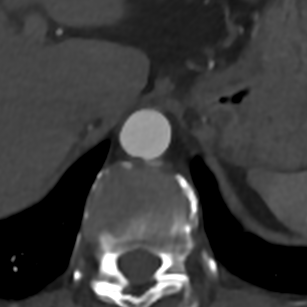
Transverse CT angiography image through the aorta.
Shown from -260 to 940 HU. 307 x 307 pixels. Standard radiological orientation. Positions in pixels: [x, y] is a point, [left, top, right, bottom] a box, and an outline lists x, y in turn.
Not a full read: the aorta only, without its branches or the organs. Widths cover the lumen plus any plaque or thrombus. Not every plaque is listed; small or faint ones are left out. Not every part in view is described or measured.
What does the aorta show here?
Aorta [122, 113, 170, 158]: single lumen, without aneurysm or stenosis. Lumen: near 450 HU.